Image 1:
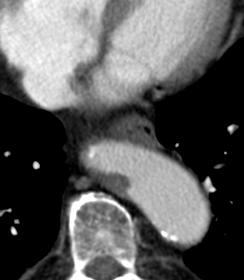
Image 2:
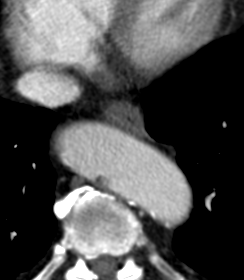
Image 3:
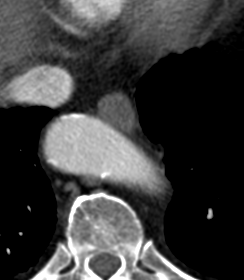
Consecutive axial CT angiography images running from head to feet.
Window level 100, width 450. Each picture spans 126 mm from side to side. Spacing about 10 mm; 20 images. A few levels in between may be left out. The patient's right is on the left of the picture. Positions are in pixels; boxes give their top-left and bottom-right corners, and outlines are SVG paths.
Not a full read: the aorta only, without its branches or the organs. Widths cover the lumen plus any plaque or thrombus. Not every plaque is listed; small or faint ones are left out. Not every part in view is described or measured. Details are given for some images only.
Image 1. Descending aorta outline M101 143H123L143 148L164 157L182 169L194 181L199 194L206 203L207 224L202 234L197 239L187 242L172 241L161 232L141 206L129 195L120 193L99 180L88 167V151L91 146Z: not aneurysmal, dissected or narrowed, seen along its length, about 30 mm in width. Non-calcified plaque or thrombus: (x=119, y=182). Calcified plaque: (x=164, y=234).
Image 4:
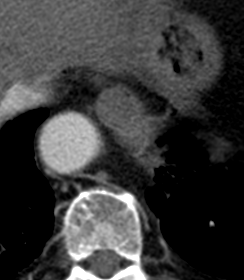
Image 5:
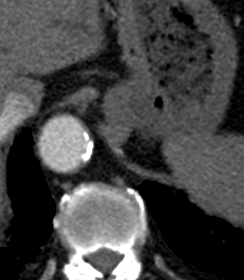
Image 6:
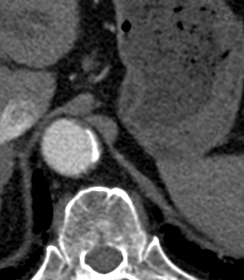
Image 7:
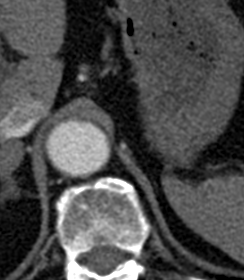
Image 6. Aorta x1=44 y1=119 x2=101 y2=177: mildly dilated, 32 x 27 mm. Lumen: (x=68, y=147). Non-calcified plaque or thrombus: (x=88, y=169), on the left posterior side. Calcified plaque: (x=97, y=155), along the left wall.
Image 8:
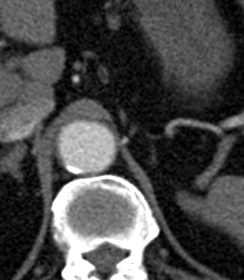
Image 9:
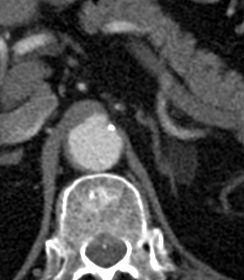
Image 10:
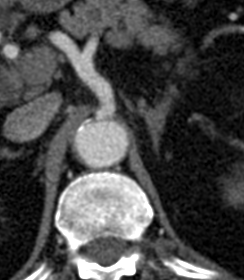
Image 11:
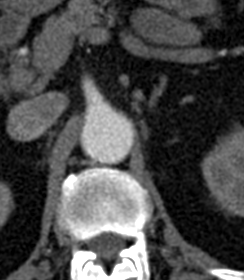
Image 11. Abdominal aorta x1=82 y1=107 x2=132 y2=162: mildly dilated, about 28 mm across.
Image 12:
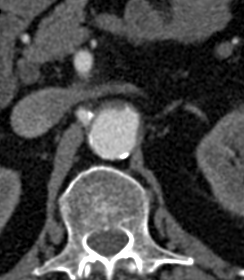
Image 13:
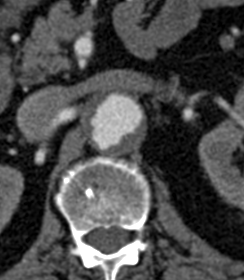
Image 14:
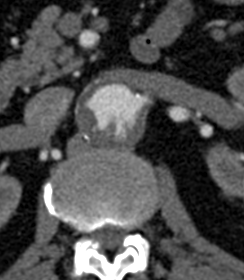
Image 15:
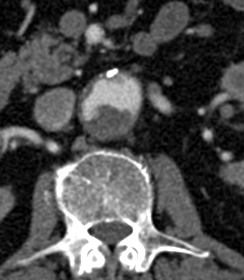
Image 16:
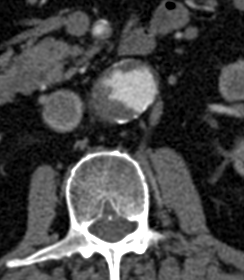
Image 15. Abdominal aorta x1=79 y1=69 x2=142 y2=136: aneurysm, short axis about 31 mm (oblique cut). Lumen: (x=120, y=94), along the left anterior wall. Non-calcified plaque or thrombus: (x=89, y=87), along the right anterior wall; (x=107, y=121), along the posterior wall. Calcified plaque: (x=113, y=72), along the anterior wall.
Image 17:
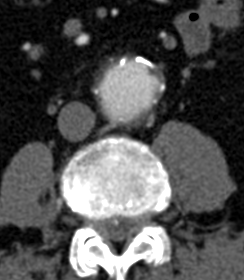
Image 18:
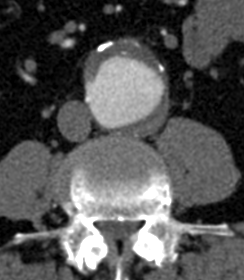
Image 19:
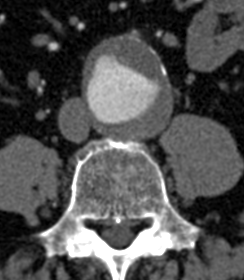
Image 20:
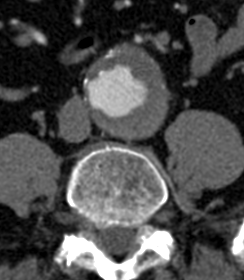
Image 18. Abdominal aorta x1=85 y1=38 x2=168 y2=136: aneurysm, measuring 53 by 43 mm. Lumen: (x=121, y=94). Non-calcified plaque or thrombus: (x=119, y=47), along the anterior wall; (x=152, y=120), on the left posterior side.
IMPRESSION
Aneurysm of the abdominal aorta, seen from images 12 to 20, widest on image 19 (short axis about 44 mm). Mild dilatation of the aorta, seen from images 4 to 8. Calcified plaque and non-calcified plaque or thrombus.